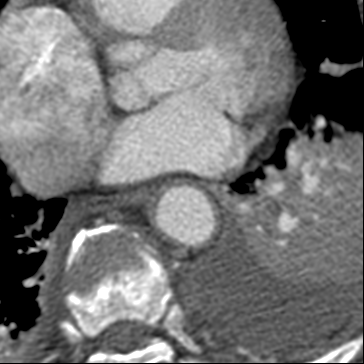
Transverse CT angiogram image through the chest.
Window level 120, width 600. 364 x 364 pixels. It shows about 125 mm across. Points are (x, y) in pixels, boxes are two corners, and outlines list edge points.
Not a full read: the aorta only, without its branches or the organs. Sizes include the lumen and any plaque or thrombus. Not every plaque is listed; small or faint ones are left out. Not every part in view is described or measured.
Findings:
Descending thoracic aorta outline (172, 187) (192, 187) (209, 203) (213, 229) (202, 242) (181, 242) (152, 223) (152, 199) (160, 191): single lumen, without aneurysm or stenosis, short axis about 19 mm (oblique cut).
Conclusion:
No aneurysm, dissection or stenosis here.